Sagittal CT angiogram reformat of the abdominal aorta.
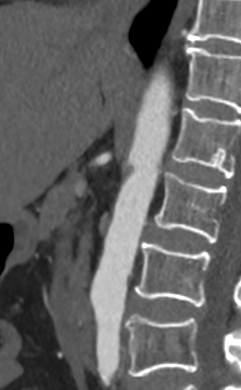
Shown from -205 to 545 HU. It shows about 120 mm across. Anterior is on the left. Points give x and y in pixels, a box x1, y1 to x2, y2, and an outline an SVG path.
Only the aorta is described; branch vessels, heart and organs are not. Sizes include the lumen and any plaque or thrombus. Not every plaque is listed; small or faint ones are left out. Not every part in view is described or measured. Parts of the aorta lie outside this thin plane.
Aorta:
Aorta from the diaphragm to the abdominal part outline M156 76H164L169 83V131L157 165L159 172L137 239L131 271L125 281L124 310L119 325V361L98 363L95 357L98 331L90 299L91 288L100 267L118 195L134 169L129 167V152L143 97Z: not aneurysmal, dissected or narrowed, cut off-center by this plane.
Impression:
No aneurysm, dissection or stenosis here.